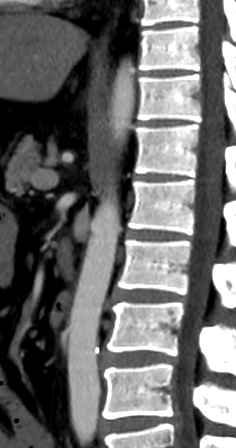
CT angiography of the abdomen, sagittal view.
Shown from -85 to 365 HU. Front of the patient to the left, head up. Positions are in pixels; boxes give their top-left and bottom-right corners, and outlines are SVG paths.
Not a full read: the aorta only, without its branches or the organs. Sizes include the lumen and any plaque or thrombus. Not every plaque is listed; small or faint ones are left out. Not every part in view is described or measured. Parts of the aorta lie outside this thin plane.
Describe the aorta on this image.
Aorta x1=112 y1=67 x2=133 y2=136: no aneurysm, dissection or stenosis, only partly in this plane.
Abdominal aorta outline M106 201L116 210L114 216L119 228L95 328L98 394L93 426L73 416L68 327L93 236L92 221Z: not aneurysmal, dissected or narrowed. Calcified plaque: (x=97, y=350).